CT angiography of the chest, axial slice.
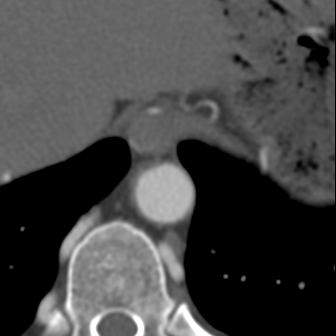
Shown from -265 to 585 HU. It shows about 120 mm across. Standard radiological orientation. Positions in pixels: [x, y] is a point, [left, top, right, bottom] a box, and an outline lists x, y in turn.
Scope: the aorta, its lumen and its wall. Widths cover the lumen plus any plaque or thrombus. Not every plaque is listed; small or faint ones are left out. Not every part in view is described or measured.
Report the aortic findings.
Descending aorta: [135, 164, 192, 222]
- finding: unremarkable
- size: 21 x 21 mm